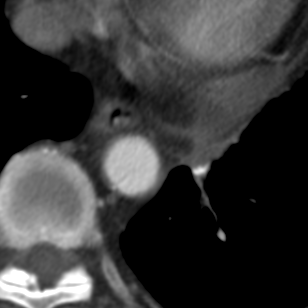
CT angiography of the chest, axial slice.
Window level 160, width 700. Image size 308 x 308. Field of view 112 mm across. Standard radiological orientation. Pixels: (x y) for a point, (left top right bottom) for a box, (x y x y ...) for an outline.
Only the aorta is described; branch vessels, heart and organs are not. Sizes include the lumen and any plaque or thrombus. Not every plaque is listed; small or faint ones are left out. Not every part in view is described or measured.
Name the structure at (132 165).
Patent lumen of the descending aorta.
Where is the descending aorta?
Outline (123 137 144 138 156 152 156 183 144 193 122 193 105 172 107 151).
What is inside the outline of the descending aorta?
Patent lumen: about 330 HU.
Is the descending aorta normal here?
Single lumen, without aneurysm or stenosis.
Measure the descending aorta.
Diameter about 21 mm.